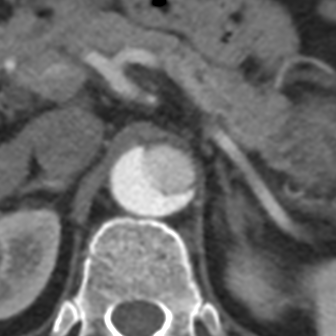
CT angiography of the aorta, axial slice.
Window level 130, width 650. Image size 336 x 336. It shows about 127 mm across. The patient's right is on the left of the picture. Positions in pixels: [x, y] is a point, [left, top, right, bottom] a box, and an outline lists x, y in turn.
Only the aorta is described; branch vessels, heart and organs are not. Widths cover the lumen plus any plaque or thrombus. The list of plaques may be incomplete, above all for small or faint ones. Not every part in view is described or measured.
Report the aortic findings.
Aorta [111, 145, 193, 218]: dissected, with a true and a false lumen, measuring 33 by 28 mm. True lumen: [170, 169], on the left anterior side, about 240 HU. False lumen: outline [132, 146, 140, 146, 140, 151, 146, 153, 145, 163, 150, 177, 159, 187, 170, 191, 193, 191, 193, 196, 184, 207, 157, 218, 146, 218, 127, 211, 114, 198, 111, 191, 112, 165], on the right posterior side, near 370 HU.